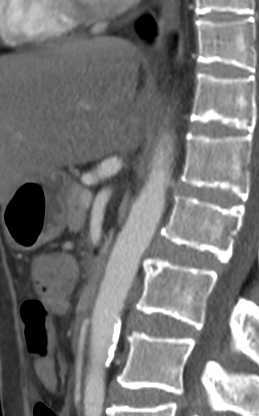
CT angiography of the abdomen, sagittal view.
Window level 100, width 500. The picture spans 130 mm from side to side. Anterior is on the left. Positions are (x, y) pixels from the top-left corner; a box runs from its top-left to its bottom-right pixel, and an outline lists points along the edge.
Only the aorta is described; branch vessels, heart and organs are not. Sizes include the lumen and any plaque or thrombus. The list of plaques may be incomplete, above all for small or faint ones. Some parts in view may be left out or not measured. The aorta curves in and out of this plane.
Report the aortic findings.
Abdominal aorta: outline (161, 148) (169, 148) (162, 208) (118, 311) (121, 323) (114, 348) (102, 370) (101, 381) (96, 381) (88, 377) (93, 356) (92, 322) (89, 319) (116, 242) (150, 178) (155, 155)
- finding: not aneurysmal, dissected or narrowed
- size: cut off-center by this plane
- calcified plaque: (116, 333)